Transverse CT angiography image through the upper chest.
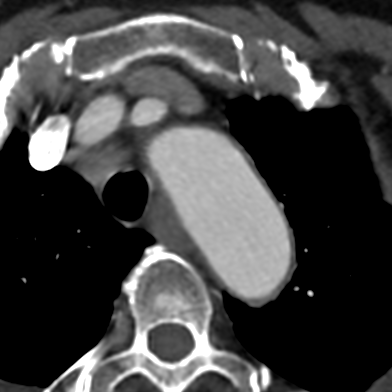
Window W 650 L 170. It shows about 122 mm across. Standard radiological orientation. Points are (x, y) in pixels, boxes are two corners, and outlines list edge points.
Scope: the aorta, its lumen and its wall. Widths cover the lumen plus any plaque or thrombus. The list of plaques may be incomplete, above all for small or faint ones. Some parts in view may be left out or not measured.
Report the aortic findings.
Aortic arch: outline (172, 129) (206, 129) (224, 136) (241, 153) (280, 212) (288, 239) (288, 266) (268, 294) (242, 296) (229, 287) (184, 225) (173, 198) (149, 160) (152, 142)
- finding: not aneurysmal, dissected or narrowed
- size: seen along its length, about 27 mm in width
- contrast-filled lumen: near 300 HU